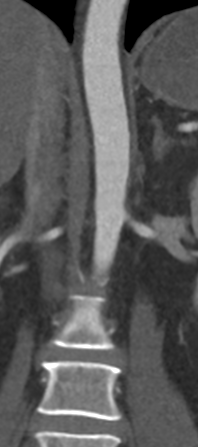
CT angiogram of the abdomen, coronal view.
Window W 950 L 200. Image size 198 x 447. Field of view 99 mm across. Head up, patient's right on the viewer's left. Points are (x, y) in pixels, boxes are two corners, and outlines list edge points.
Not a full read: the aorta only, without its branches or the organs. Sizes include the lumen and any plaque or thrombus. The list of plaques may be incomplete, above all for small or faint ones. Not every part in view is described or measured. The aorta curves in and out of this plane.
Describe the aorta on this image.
Aorta from the descending thoracic part to the abdominal part: (83, 0)-(129, 272)
- finding: normal
- size: greatest width here about 18 mm